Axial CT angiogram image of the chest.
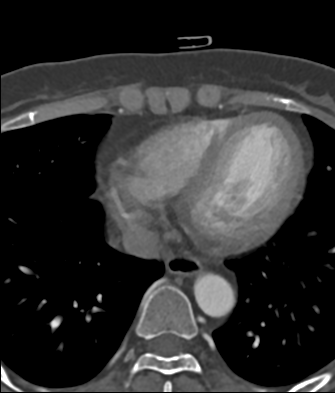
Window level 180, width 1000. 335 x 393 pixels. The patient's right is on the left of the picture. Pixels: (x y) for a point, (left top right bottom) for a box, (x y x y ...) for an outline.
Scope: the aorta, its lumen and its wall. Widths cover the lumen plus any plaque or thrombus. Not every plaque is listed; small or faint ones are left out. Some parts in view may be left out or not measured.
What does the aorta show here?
Descending aorta: outline (207 276 216 276 222 279 231 291 231 304 227 309 215 315 206 312 199 304 197 298 197 285)
- finding: no aneurysm, dissection or stenosis
- lumen: near 350 HU